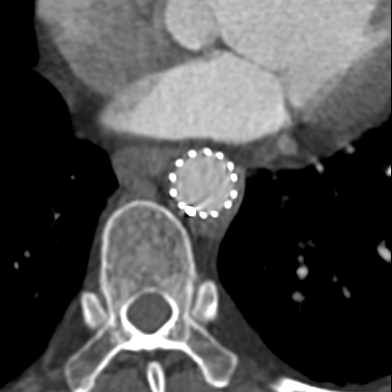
Transverse CT angiogram image through the chest.
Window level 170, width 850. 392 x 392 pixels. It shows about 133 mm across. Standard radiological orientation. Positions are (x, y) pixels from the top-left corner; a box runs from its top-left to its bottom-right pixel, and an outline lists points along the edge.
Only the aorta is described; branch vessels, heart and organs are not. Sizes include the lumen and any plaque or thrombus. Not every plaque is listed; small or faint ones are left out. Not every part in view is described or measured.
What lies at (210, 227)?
Non-calcified plaque or thrombus in the descending aorta.
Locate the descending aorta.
(173, 154)-(243, 236).
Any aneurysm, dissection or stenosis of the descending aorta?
Single lumen, without aneurysm or stenosis.
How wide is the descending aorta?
Short axis about 23 mm (oblique cut).
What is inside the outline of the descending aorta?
Contrast-filled lumen: (202, 181), on the right anterior side. Non-calcified plaque or thrombus: (210, 227), along the posterior wall; (239, 186), on the left side. Bright stent struts ring the lumen.